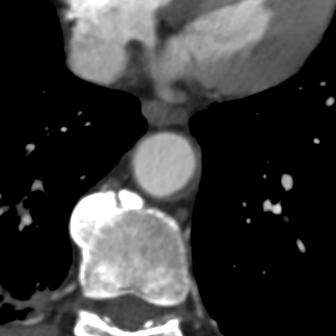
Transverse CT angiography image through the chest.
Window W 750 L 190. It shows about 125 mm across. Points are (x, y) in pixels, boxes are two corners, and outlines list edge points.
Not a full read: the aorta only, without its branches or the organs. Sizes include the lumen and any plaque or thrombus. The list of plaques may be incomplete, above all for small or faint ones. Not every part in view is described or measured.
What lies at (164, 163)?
Patent lumen of the descending aorta.
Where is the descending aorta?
Outline (154, 130) (175, 130) (183, 134) (192, 141) (200, 155) (200, 175) (196, 183) (189, 192) (175, 200) (154, 200) (141, 192) (130, 176) (130, 154) (138, 141).
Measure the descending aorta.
Measuring 27 by 26 mm.
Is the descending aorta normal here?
No aneurysm, dissection or stenosis.
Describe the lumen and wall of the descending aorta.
Patent lumen: outline (158, 134) (180, 136) (187, 141) (194, 158) (192, 173) (185, 183) (162, 196) (148, 192) (139, 183) (134, 169) (139, 145), near 340 HU. Non-calcified plaque or thrombus: (188, 187), on the left posterior side, near 50 HU.